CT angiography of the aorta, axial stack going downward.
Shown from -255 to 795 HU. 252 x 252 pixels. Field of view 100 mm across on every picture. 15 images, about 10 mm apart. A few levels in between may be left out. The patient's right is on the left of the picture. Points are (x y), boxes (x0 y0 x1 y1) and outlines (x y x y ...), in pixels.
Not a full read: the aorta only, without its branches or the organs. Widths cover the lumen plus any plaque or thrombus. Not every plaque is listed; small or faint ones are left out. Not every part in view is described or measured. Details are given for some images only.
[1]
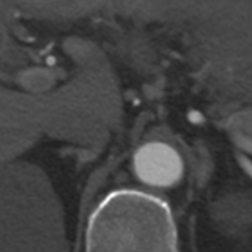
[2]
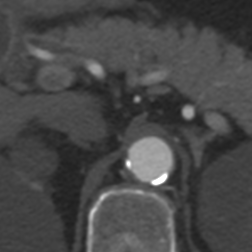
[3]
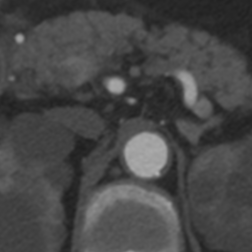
Image 2. Aorta outline (147 136 160 138 171 151 171 169 158 186 141 181 125 167 129 148): single lumen, without aneurysm or stenosis, measuring 20 by 18 mm. Wall calcification: (128 163), along the right wall; (160 180), along the left posterior wall.
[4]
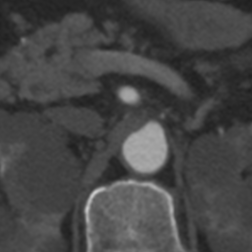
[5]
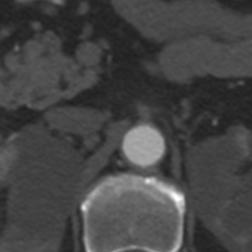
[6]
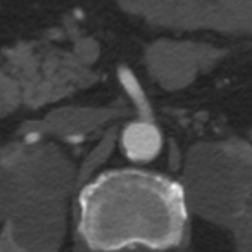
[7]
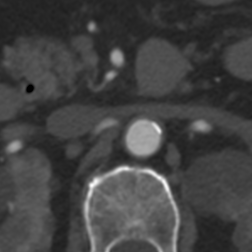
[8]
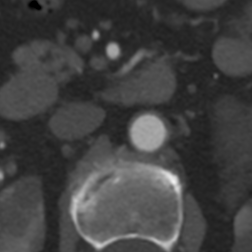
Image 6. Abdominal aorta outline (132 123 152 124 160 133 160 146 149 159 130 160 127 157 123 132): single lumen, without aneurysm or stenosis, measuring 16 by 15 mm.
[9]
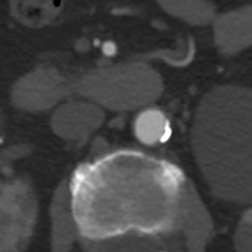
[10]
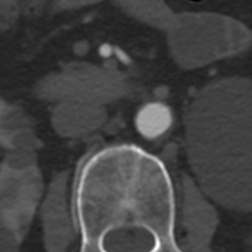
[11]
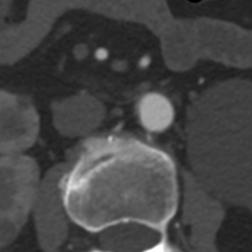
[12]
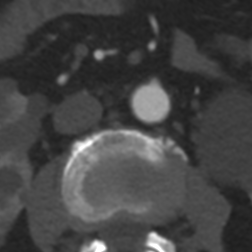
Image 11. Abdominal aorta outline (146 94 159 94 170 103 171 122 161 130 149 130 140 121 139 102): no aneurysm, dissection or stenosis, 16 x 13 mm.
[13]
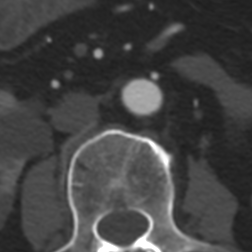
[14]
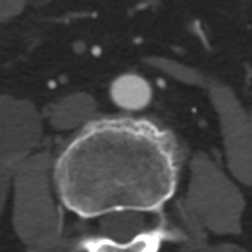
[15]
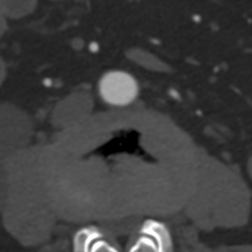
Image 14. Abdominal aorta outline (122 75 137 75 148 84 149 100 141 108 125 108 112 98 112 85): not aneurysmal, dissected or narrowed, 16 x 14 mm.
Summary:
No aneurysm, dissection or stenosis on these images. Atherosclerosis, with calcified plaque.